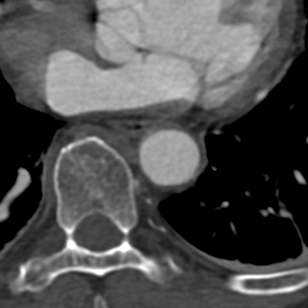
CT angiography of the chest, axial slice.
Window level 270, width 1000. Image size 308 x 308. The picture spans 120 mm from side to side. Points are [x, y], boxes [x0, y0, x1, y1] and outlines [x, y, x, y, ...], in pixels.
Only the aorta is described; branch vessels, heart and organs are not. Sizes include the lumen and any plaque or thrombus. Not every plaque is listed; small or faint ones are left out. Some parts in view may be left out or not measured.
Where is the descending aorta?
[139, 129, 198, 185].
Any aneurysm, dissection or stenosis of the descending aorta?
Not aneurysmal, dissected or narrowed.
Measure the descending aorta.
Measuring 24 by 22 mm.
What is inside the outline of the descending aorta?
Patent lumen: near 400 HU.